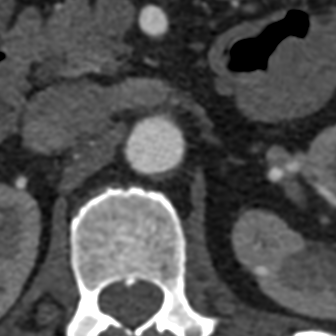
Axial CT angiography image of the abdomen.
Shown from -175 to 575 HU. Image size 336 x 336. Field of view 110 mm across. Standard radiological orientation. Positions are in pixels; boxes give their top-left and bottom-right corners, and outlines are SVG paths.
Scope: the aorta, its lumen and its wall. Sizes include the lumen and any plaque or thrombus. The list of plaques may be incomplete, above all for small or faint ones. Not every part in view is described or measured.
Findings:
Abdominal aorta outline M153 117L169 121L180 132L184 144V161L180 169L168 177H151L134 167L128 158V138L134 128Z: not aneurysmal, dissected or narrowed, 20 x 19 mm.
Impression:
No aneurysm, dissection or stenosis here.